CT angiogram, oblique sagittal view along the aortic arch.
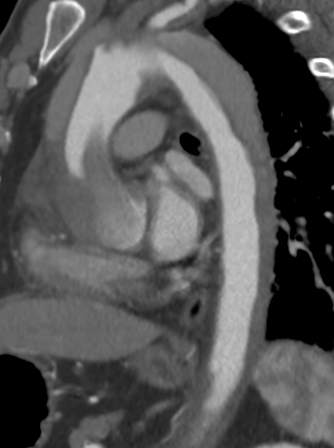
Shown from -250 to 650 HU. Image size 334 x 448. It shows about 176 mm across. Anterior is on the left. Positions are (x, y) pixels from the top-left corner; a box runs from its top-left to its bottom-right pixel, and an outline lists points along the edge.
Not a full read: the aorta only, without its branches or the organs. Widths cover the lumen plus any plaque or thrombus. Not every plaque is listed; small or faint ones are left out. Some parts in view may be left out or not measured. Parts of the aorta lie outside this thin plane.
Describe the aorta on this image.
Aorta from the ascending part to the descending thoracic part (43, 30)-(273, 435): part of a dissection that this cut does not show well, only partly in this plane. True lumen: (111, 86), about 380 HU. False lumen: outline (79, 61) (82, 67) (66, 109) (59, 140) (59, 155) (63, 168) (60, 171) (54, 168) (55, 157) (45, 148) (46, 144) (43, 140) (47, 138) (49, 109) (55, 92) (67, 71); outline (97, 145) (108, 154) (110, 168) (121, 180) (117, 186) (135, 189) (125, 194) (134, 224) (143, 233) (144, 250) (99, 250) (92, 243) (78, 243) (80, 237) (73, 236) (65, 224) (55, 184) (62, 173) (87, 182) (87, 161); outline (179, 30) (211, 42) (244, 75) (253, 101) (251, 112) (267, 152) (273, 265) (262, 317) (264, 335) (254, 350) (265, 247) (258, 163) (251, 142) (194, 57) (173, 41) (160, 38). Non-calcified plaque or thrombus: (126, 40); (148, 86); (234, 127).
On the whole scan this is Stanford type A; other images show the ascending aorta better.